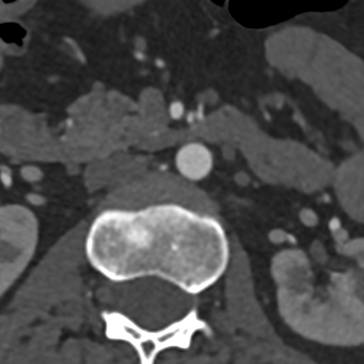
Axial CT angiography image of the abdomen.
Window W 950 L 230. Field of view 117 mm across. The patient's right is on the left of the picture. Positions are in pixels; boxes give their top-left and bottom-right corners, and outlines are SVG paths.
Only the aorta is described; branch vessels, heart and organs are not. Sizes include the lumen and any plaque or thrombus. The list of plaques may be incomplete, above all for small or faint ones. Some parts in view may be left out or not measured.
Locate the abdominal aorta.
Outline M190 144H198L209 153V168L200 177H190L179 166V153Z.
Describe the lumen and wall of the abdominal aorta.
Patent lumen: about 370 HU.
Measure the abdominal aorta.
11 x 10 mm.
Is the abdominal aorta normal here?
Not aneurysmal, dissected or narrowed.